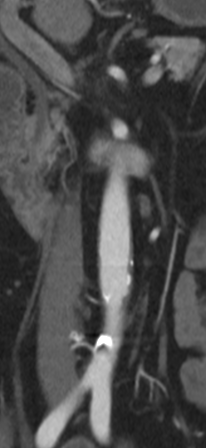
CT angiogram of the abdomen, coronal view.
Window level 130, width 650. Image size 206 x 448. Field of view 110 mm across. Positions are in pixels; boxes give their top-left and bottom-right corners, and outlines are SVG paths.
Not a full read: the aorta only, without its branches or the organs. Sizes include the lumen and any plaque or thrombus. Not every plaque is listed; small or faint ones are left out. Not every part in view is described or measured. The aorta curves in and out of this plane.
Findings:
Abdominal aorta outline M114 178L124 188L133 281L128 305L118 313L108 391H94L83 377L107 322L100 312L105 304L99 300L102 259L96 244Z: single lumen, without aneurysm or stenosis, only partly in this plane. Patent lumen: outline M99 353H105L112 358L107 391H94L92 386L83 381L89 366Z; outline M115 178L120 179V184L124 188L128 226V260L125 276L128 283L118 308V344L116 348L113 347L111 335L107 330L109 325L107 305L110 303V299L106 293L102 292L100 247L104 202L111 182Z. Non-calcified plaque or thrombus: (x=104, y=312); (x=124, y=303); (x=129, y=288). Calcified plaque: (x=101, y=340); (x=107, y=298).
Summary:
No aneurysm, dissection or stenosis here. Atherosclerosis, with calcified plaque and non-calcified plaque or thrombus.